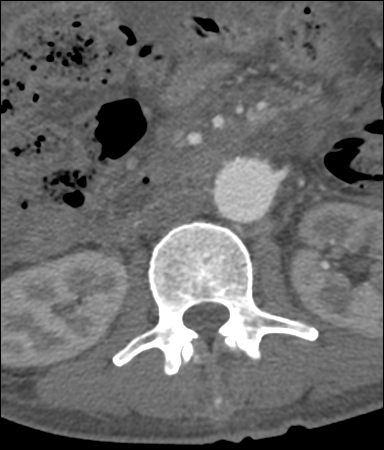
Transverse CT angiogram image through the abdomen.
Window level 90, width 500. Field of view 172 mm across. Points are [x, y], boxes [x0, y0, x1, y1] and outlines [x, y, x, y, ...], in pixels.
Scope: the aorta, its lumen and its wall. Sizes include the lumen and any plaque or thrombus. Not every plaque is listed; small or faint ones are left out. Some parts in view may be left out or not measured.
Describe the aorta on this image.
[{"segment": "abdominal aorta", "location": "outline [237, 158, 264, 162, 272, 171, 279, 174, 279, 181, 266, 210, 251, 221, 228, 218, 215, 202, 218, 174, 228, 162, 233, 162]", "finding": "aneurysmal", "size": "30 x 27 mm", "lumen": "near 200 HU"}]